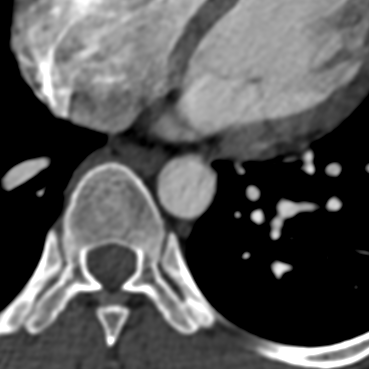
CT angiogram of the chest, axial slice.
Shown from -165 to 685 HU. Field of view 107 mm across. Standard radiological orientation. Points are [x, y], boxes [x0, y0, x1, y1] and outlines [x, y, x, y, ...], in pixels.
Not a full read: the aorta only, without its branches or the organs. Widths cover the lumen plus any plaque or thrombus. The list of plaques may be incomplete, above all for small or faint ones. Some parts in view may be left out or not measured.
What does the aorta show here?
Descending aorta: [160, 158, 212, 217]
- finding: unremarkable
- size: diameter about 16 mm
- patent lumen: about 400 HU